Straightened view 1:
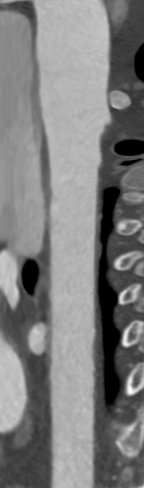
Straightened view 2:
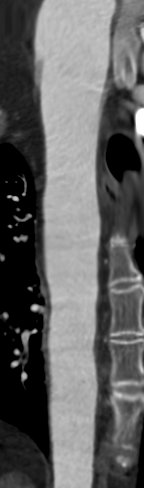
Straightened (curved planar) CT angiogram reformats of the aorta in two planes at right angles.
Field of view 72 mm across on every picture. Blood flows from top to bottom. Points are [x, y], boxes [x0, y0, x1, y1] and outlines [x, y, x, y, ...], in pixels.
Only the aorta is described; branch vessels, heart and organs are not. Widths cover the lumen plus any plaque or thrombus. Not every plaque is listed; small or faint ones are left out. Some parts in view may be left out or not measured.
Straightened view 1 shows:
Aorta from the ascending part to the descending thoracic part outline [33, 0, 101, 0, 109, 27, 106, 94, 109, 94, 110, 122, 104, 126, 99, 138, 101, 159, 97, 169, 94, 226, 92, 487, 52, 487, 52, 304, 48, 222, 51, 189, 48, 144, 37, 101, 39, 79, 35, 44, 38, 24]: slightly wide in the ascending part (borderline), with no dissection or stenosis, greatest width here about 36 mm.
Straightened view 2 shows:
Aorta from the ascending part to the descending thoracic part outline [44, 0, 107, 0, 115, 6, 109, 30, 110, 59, 95, 152, 97, 208, 94, 212, 98, 214, 94, 218, 98, 221, 98, 232, 92, 351, 97, 397, 91, 487, 54, 487, 48, 345, 52, 306, 45, 276, 43, 235, 46, 141, 34, 60, 36, 18]: slightly wide in the ascending part (borderline), with no dissection or stenosis, up to about 38 mm wide on this picture.
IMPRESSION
Borderline calibre of the ascending aorta.